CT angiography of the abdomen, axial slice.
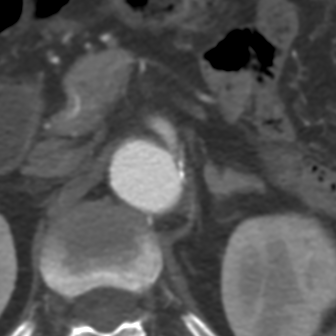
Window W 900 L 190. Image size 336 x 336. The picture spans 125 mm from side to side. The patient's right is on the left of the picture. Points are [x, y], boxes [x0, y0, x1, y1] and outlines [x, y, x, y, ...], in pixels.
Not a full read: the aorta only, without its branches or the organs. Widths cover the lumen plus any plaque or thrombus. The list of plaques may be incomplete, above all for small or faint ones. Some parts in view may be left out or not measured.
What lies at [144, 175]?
Contrast-filled lumen of the abdominal aorta.
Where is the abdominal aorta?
[109, 140, 185, 212].
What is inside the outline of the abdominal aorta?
Contrast-filled lumen: about 420 HU.
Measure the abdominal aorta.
About 28 mm across.
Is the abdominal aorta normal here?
Mildly dilated; no dissection or stenosis.